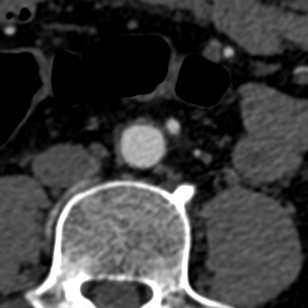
Transverse CT angiography image through the abdomen.
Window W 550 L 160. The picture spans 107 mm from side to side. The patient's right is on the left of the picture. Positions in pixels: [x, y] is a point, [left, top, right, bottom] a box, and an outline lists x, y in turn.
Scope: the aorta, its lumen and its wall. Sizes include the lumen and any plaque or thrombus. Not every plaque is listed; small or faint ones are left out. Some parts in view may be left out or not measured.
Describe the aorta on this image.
Abdominal aorta outline [137, 117, 153, 119, 163, 131, 163, 150, 159, 158, 147, 166, 137, 166, 126, 160, 116, 148, 118, 130]: no aneurysm, dissection or stenosis, diameter about 17 mm. Lumen: outline [131, 127, 151, 127, 161, 134, 163, 150, 155, 162, 137, 166, 124, 156, 122, 138], about 260 HU. Non-calcified plaque or thrombus: outline [137, 117, 149, 117, 157, 126, 132, 126, 131, 121], on the anterior side, near 60 HU.